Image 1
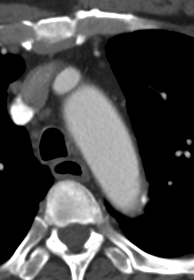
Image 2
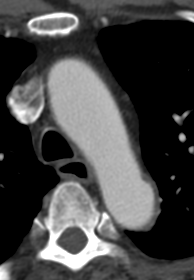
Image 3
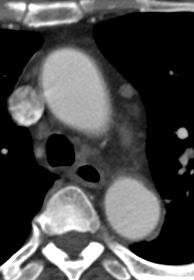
CT angiography of the aorta, axial stack going downward.
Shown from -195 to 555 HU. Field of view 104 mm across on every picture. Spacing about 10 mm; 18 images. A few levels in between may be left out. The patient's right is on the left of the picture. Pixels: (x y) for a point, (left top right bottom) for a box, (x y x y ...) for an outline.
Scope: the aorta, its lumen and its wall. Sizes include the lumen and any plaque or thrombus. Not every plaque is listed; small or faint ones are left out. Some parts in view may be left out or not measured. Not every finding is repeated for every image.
Image 3. Ascending aorta (43 49 105 129): single lumen, without aneurysm or stenosis, about 31 mm wide, cut at a slant. Descending aorta (106 179 158 237): no aneurysm, dissection or stenosis, about 27 mm wide, cut at a slant.
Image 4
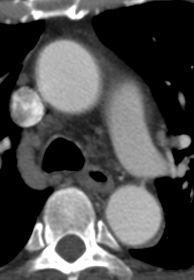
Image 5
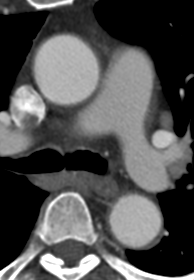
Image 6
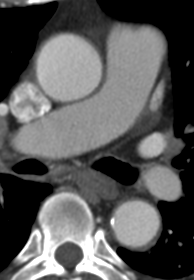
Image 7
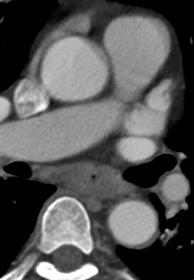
Image 7. Proximal ascending aorta (43 38 104 99): not aneurysmal, dissected or narrowed, about 34 mm across. Descending aorta (110 202 154 242): single lumen, without aneurysm or stenosis, about 23 mm across.
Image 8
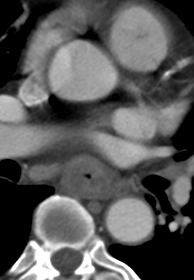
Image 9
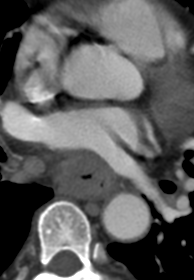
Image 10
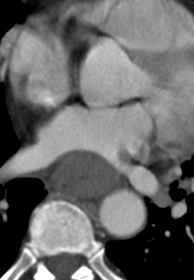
Image 8. Proximal ascending aorta (50 43 115 100): single lumen, without aneurysm or stenosis, diameter about 33 mm. Descending aorta (108 200 150 240): single lumen, without aneurysm or stenosis, diameter about 23 mm.
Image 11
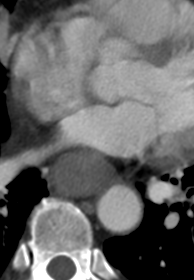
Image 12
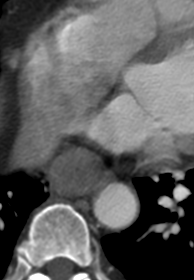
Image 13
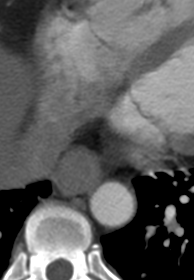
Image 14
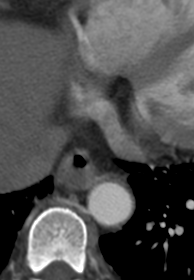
Image 13. Descending aorta (93 184 132 224): not aneurysmal, dissected or narrowed, diameter about 22 mm.
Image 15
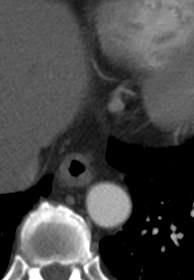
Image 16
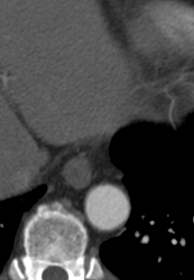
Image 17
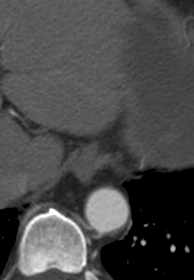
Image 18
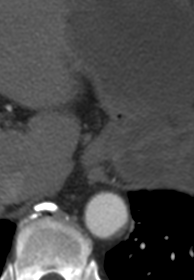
Image 16. Descending aorta (86 187 127 227): single lumen, without aneurysm or stenosis, diameter about 22 mm.
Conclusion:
Borderline calibre of the ascending aorta, seen from images 4 to 6. No dissection or stenosis on these images. Atherosclerosis, with calcified plaque and non-calcified plaque or thrombus.